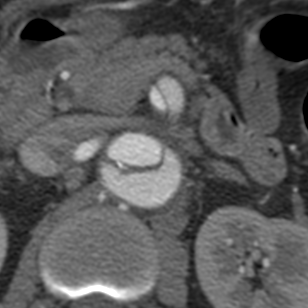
Axial CT angiogram image of the abdomen.
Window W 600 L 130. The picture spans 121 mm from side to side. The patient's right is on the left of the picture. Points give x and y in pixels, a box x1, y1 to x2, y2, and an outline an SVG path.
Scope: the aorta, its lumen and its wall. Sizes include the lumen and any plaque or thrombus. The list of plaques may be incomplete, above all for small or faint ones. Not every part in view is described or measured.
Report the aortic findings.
Abdominal aorta: x1=104 y1=134 x2=178 y2=204
- finding: dissection, with two lumens
- size: short axis about 26 mm (oblique cut)
- true lumen: (x=135, y=149), on the anterior side
- false lumen: outline M167 153L176 161L178 182L162 203H133L119 196L104 179L105 168H113L119 176L157 173L165 165Z, on the posterior side, about 240 HU